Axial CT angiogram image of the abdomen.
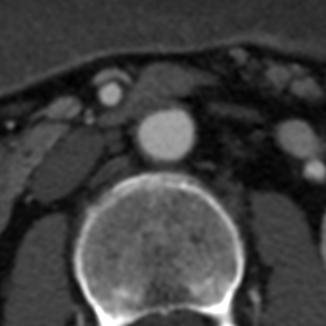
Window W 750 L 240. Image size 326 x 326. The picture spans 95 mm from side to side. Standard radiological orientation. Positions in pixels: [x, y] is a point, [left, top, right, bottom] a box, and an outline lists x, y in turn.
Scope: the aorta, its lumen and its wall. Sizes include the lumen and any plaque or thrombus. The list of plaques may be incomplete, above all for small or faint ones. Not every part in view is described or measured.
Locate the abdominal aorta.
[138, 102, 193, 159].
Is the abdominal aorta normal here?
Single lumen, without aneurysm or stenosis.
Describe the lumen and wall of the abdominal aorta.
Patent lumen: about 330 HU. Non-calcified plaque or thrombus: [160, 107], on the anterior side.
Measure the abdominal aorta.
Diameter about 16 mm.